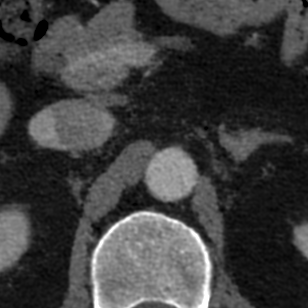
Transverse CT image through the aorta.
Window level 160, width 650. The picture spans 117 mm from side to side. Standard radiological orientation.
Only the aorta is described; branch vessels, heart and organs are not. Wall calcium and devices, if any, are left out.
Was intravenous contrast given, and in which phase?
Contrast-enhanced, arterial phase. Attenuation in the aorta is near 230 HU.
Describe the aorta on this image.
Normal aorta.